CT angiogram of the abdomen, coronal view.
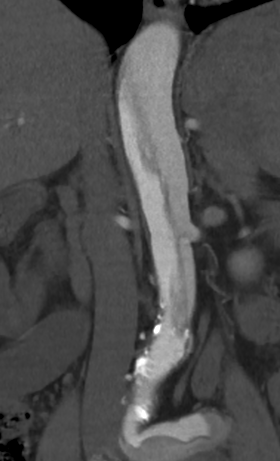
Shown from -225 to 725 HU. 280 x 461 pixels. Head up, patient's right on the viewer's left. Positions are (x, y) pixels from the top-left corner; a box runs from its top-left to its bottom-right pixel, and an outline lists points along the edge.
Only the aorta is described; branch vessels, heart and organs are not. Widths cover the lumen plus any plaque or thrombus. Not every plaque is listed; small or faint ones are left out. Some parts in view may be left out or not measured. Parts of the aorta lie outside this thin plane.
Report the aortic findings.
Aorta from the diaphragm to the abdominal part outline (154, 24) (169, 24) (178, 34) (171, 109) (186, 170) (189, 222) (200, 236) (189, 245) (192, 344) (153, 386) (153, 416) (137, 429) (123, 429) (135, 396) (136, 356) (153, 342) (161, 307) (151, 234) (123, 145) (117, 85) (129, 45): dissection. True lumen: (165, 349), about 410 HU. False lumen: outline (154, 24) (169, 24) (178, 34) (171, 109) (186, 170) (189, 222) (199, 233) (189, 243) (195, 295) (186, 323) (181, 248) (172, 236) (168, 197) (156, 184) (159, 171) (142, 152) (133, 81) (119, 72) (129, 45), about 330 HU. Wall calcification: (142, 360); (156, 329).